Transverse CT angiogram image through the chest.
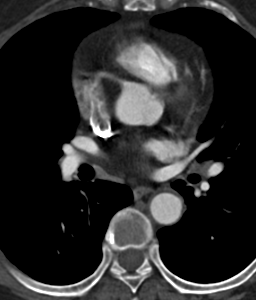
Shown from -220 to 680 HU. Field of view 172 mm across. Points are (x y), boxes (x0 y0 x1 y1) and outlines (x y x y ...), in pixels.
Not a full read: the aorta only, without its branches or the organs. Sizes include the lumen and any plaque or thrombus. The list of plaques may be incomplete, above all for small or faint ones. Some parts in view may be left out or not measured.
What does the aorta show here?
Proximal ascending aorta (116 85 162 124): not aneurysmal, dissected or narrowed, about 26 mm wide, cut at a slant. Contrast-filled lumen: near 400 HU.
Descending aorta (147 188 183 224): single lumen, without aneurysm or stenosis, 24 x 23 mm. Contrast-filled lumen: (166 208). Non-calcified wall material: outline (163 188 171 189 176 193 161 192 157 194 152 198 148 208 147 203 149 197 155 191), on the right anterior side.